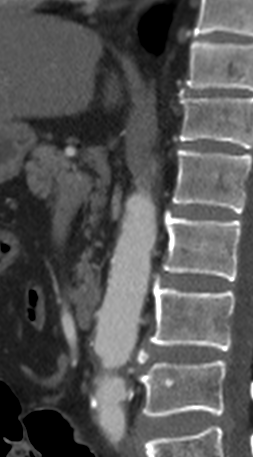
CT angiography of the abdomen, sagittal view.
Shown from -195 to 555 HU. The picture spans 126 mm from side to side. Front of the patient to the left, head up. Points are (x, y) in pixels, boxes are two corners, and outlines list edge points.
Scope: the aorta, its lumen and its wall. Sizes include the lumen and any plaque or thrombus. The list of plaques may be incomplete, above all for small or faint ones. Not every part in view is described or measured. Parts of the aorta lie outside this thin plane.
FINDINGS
Abdominal aorta outline (142, 191) (153, 204) (155, 255) (123, 371) (131, 378) (123, 386) (130, 396) (122, 408) (125, 432) (106, 437) (88, 395) (97, 375) (92, 331) (127, 203): no aneurysm, dissection or stenosis, up to about 20 mm wide on this picture. Non-calcified plaque or thrombus: outline (92, 353) (96, 353) (99, 359) (99, 372) (93, 369); (127, 381). Wall calcification: (94, 403).
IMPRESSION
No aneurysm, dissection or stenosis here. Atherosclerosis, with calcified plaque and non-calcified plaque or thrombus.